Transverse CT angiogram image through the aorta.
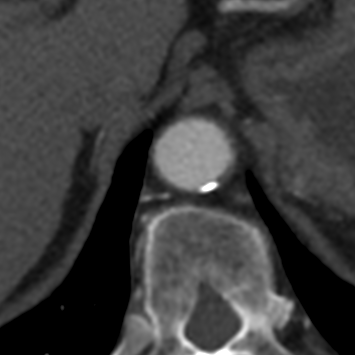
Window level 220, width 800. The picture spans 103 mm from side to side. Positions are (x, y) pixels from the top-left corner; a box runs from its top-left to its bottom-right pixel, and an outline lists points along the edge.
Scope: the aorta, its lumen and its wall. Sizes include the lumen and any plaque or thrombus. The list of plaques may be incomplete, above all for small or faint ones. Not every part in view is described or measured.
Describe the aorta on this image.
Aorta (157, 121)-(227, 189): single lumen, without aneurysm or stenosis, diameter about 21 mm. Wall calcification: (210, 186), along the left posterior wall.